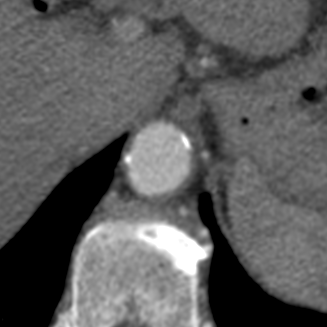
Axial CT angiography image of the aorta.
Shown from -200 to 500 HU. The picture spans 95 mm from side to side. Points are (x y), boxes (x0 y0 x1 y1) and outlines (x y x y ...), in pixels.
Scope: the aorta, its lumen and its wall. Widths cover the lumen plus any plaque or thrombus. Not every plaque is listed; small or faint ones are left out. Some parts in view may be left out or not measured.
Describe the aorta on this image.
[{"segment": "aorta", "location": "outline (153 124 169 124 186 136 188 171 174 188 141 192 132 183 125 157 136 137)", "finding": "not aneurysmal, dissected or narrowed", "size": "measuring 21 by 18 mm", "calcified plaque": "(128 159), on the right side; (185 141), along the left anterior wall"}]